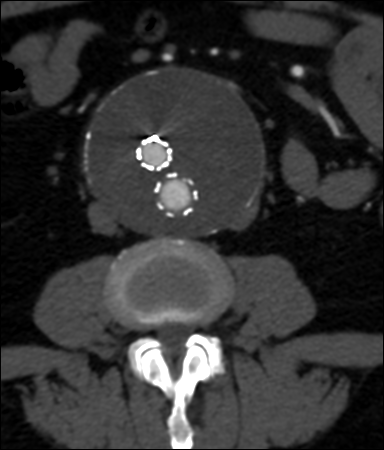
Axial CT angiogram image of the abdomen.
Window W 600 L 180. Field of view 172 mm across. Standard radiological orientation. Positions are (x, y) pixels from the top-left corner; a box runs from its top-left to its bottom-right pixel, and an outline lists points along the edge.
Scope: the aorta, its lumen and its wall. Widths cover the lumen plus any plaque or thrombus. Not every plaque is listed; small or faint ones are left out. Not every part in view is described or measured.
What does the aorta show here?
Abdominal aorta (84, 68)-(260, 233): aneurysmal, measuring 79 by 74 mm. Patent lumen: (156, 157); (175, 196), on the posterior side. Non-calcified plaque or thrombus: (208, 131), around most of the circumference, near 20 HU.